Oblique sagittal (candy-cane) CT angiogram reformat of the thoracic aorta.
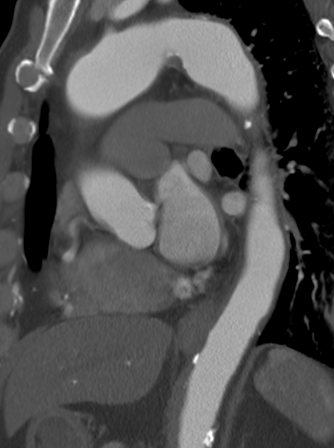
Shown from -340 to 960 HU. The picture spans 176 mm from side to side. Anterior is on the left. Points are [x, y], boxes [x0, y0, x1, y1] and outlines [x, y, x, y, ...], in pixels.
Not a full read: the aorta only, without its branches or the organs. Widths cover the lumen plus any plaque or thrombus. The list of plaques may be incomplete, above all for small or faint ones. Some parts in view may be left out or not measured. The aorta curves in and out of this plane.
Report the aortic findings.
Aorta from the ascending part to the descending thoracic part: outline [178, 14, 216, 18, 251, 56, 260, 75, 256, 100, 263, 107, 258, 130, 263, 136, 248, 128, 225, 96, 195, 81, 176, 57, 165, 57, 151, 83, 112, 112, 91, 116, 74, 108, 67, 96, 70, 71, 106, 33]
- finding: not aneurysmal, dissected or narrowed
- size: up to about 34 mm wide on this picture
- non-calcified wall material: [186, 16]; [257, 123]
Aorta from the descending thoracic part to the diaphragm: [176, 159, 284, 447]
- finding: no aneurysm, dissection or stenosis
- size: up to about 20 mm wide on this picture
- calcified plaque: [196, 358]; [210, 433]